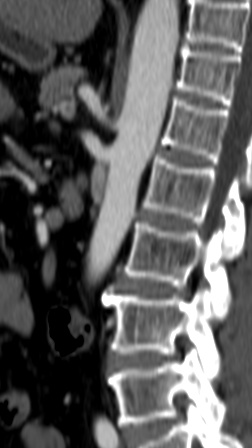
Sagittal CT angiography reformat of the abdominal aorta.
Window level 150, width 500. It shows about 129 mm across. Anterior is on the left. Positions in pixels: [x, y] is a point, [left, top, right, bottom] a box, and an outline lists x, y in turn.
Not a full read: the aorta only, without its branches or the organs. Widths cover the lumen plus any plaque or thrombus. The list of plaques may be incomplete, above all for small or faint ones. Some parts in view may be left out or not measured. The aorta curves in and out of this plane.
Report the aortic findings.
Aorta from the descending thoracic part to the abdominal part: outline [151, 0, 174, 0, 175, 2, 177, 38, 174, 41, 171, 58, 168, 92, 153, 149, 145, 160, 137, 179, 134, 211, 130, 221, 107, 265, 99, 272, 92, 272, 92, 243, 109, 182, 111, 148, 119, 138, 119, 123, 131, 73, 136, 33, 142, 14]
- finding: no aneurysm, dissection or stenosis
- size: up to about 21 mm wide on this picture